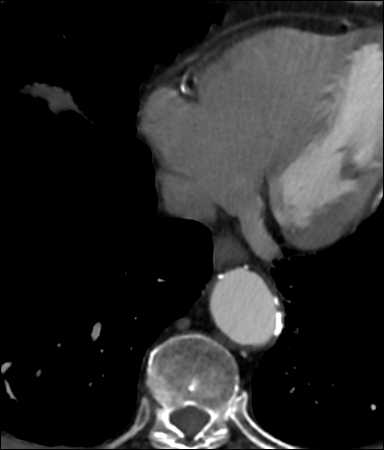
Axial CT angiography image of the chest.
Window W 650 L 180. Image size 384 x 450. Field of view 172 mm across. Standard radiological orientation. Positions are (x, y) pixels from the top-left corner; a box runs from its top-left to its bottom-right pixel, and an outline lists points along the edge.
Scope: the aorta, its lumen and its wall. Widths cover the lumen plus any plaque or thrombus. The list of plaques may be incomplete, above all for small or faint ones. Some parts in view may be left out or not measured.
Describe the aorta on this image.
[{"segment": "descending thoracic aorta", "location": "outline (237, 267) (246, 267) (255, 273) (281, 303) (281, 329) (264, 344) (235, 342) (213, 318) (210, 297) (216, 278)", "finding": "no aneurysm, dissection or stenosis", "size": "about 29 mm wide, cut at a slant", "wall calcification": "(219, 276), on the right anterior side; (275, 300), along the left wall; (278, 327), along the left posterior wall"}]